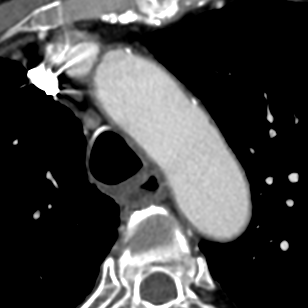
CT angiography of the upper chest, axial slice.
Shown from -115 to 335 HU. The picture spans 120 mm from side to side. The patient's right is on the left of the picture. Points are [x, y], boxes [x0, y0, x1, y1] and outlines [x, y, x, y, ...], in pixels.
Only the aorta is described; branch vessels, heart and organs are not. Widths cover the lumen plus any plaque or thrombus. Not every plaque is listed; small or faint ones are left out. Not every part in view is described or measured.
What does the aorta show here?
Aortic arch: outline [86, 43, 95, 43, 104, 51, 129, 48, 136, 55, 160, 67, 185, 96, 198, 103, 236, 162, 248, 188, 248, 217, 236, 234, 230, 238, 215, 238, 199, 231, 185, 217, 166, 182, 163, 170, 106, 114, 94, 95, 92, 79, 86, 74, 72, 71, 72, 63]
- finding: single lumen, without aneurysm or stenosis
- size: seen along its length, about 28 mm in width
- wall calcification: [128, 51]